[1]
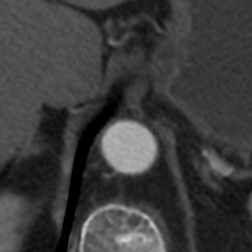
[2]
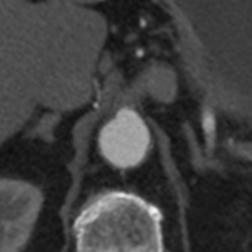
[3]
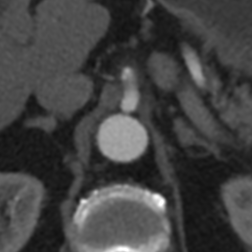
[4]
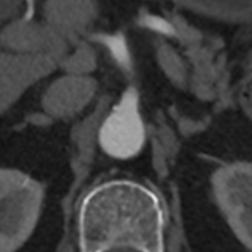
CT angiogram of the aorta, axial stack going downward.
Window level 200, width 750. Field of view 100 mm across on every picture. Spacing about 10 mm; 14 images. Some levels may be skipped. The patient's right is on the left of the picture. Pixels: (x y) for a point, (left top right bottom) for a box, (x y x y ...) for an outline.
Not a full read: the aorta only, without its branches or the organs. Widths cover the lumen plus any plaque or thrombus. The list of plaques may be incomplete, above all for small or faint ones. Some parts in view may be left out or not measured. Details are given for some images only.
Image 1. Aorta (103 122 155 171): no aneurysm, dissection or stenosis, diameter about 21 mm.
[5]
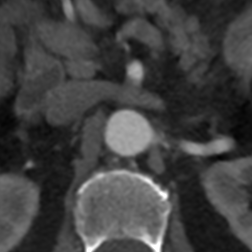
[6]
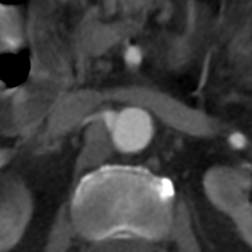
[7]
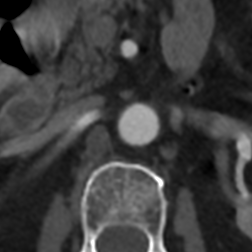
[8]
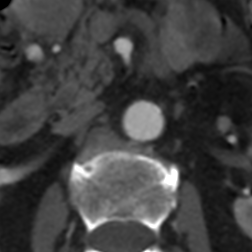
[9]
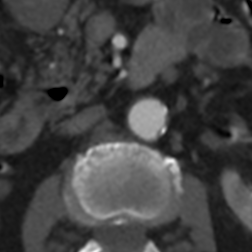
Image 8. Abdominal aorta (125 103 163 138): single lumen, without aneurysm or stenosis, measuring 17 by 14 mm.
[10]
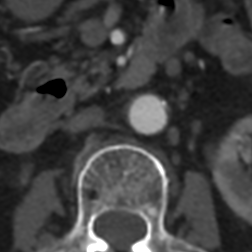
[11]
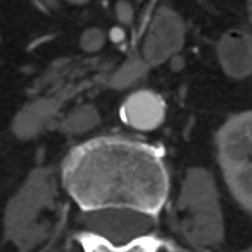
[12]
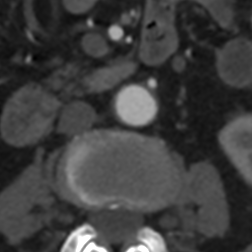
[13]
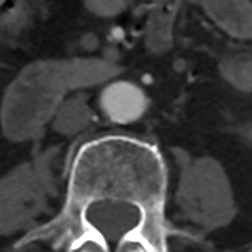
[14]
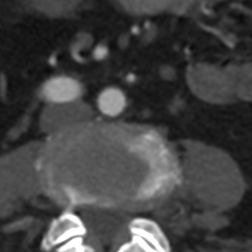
Image 14. Left iliac artery (111 101): no dissection or stenosis seen.
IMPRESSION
No aneurysm, dissection or stenosis on these images. Atherosclerosis, with aortic wall calcification.